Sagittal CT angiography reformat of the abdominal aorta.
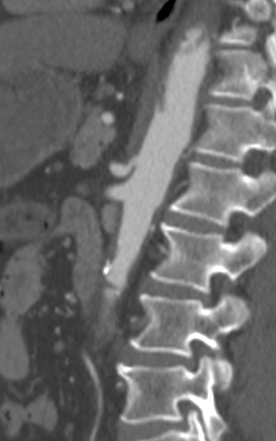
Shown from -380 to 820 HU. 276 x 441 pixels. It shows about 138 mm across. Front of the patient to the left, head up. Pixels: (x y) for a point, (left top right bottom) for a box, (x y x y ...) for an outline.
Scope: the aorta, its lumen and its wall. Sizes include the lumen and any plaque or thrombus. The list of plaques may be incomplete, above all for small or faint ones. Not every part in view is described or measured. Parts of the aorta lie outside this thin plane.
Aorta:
Aorta from the descending thoracic part to the abdominal part outline (196 0 219 0 196 134 155 207 156 229 149 231 125 291 119 301 108 302 105 255 121 228 122 185 136 170 144 138 137 129 142 100 153 99 152 85 164 76 169 51): wider than usual in the abdominal part, up to about 26 mm wide on this picture. Patent lumen: outline (192 28 200 30 199 45 208 43 208 61 190 138 123 286 111 294 117 288 107 277 115 271 122 241 122 185 136 170 134 158 154 112 163 108 169 68), near 450 HU. Non-calcified wall material: (158 94); (200 93); (203 16).
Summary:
Mild dilatation of the abdominal aorta. Non-calcified plaque or thrombus.